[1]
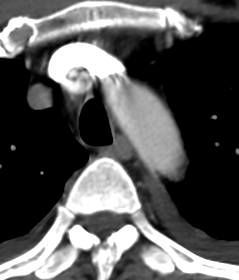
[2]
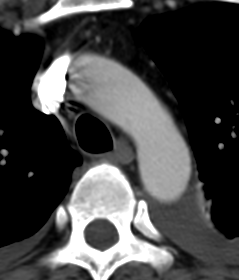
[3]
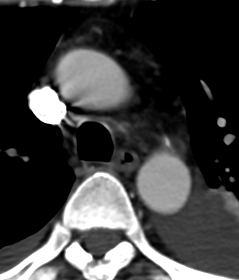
Consecutive axial CT angiogram images running from head to feet.
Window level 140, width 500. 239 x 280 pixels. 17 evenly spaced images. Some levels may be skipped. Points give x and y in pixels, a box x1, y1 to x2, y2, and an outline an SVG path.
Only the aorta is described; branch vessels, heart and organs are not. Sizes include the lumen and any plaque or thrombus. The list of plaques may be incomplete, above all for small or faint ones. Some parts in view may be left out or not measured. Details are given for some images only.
Image 1. Aortic arch outline M122 79L145 87L169 113L180 146L176 149L172 168L167 172L153 170L140 157L112 114L110 108L113 103L118 102L114 85Z: single lumen, without aneurysm or stenosis.
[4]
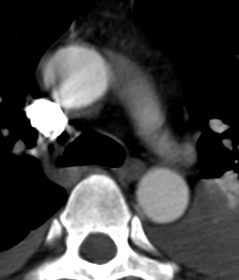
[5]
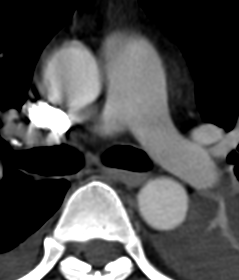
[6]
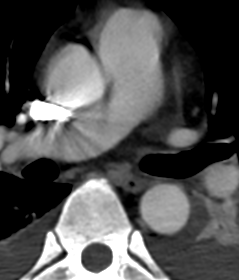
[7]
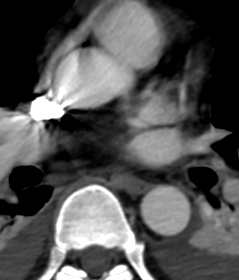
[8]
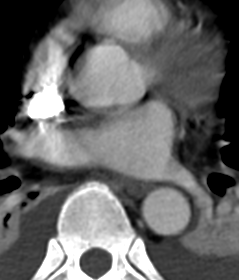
Image 8. Descending thoracic aorta outline M160 190L176 192L187 205V220L176 231H157L144 215L147 198Z: not aneurysmal, dissected or narrowed.
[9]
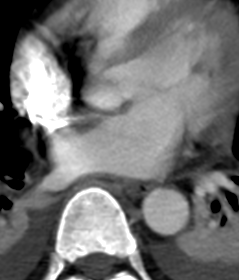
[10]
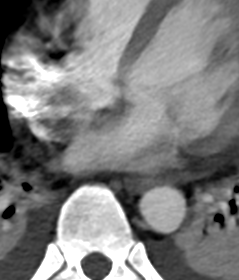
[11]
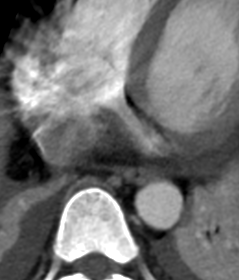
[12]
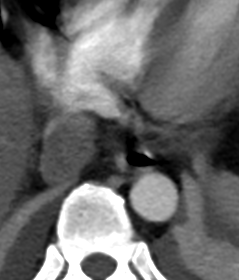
Image 11. Descending thoracic aorta outline M164 183L178 190L181 197L178 218L165 227L148 222L136 205L138 194L142 190L150 184Z: not aneurysmal, dissected or narrowed.
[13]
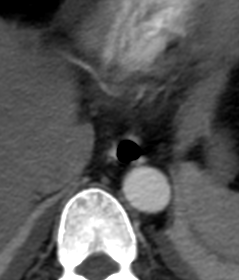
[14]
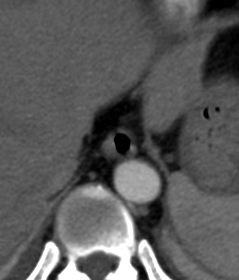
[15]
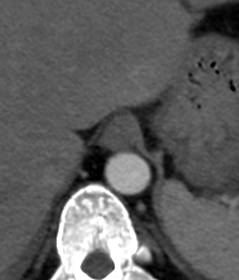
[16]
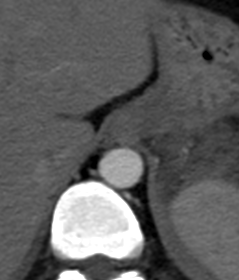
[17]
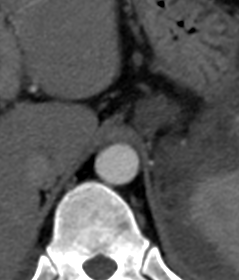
Image 17. Aorta outline M114 146L131 149L137 159L133 174L119 183L102 176L96 165L98 158Z: not aneurysmal, dissected or narrowed.
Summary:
No aneurysm, dissection or stenosis on these images.